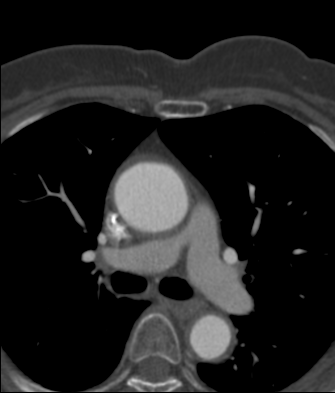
Transverse CT angiogram image through the chest.
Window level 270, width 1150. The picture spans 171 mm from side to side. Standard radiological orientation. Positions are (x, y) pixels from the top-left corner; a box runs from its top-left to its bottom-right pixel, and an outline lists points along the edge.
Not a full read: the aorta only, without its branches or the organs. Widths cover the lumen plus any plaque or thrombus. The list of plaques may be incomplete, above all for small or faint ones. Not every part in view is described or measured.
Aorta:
Ascending aorta outline (146, 153) (160, 156) (175, 170) (188, 197) (188, 206) (184, 216) (174, 226) (163, 231) (142, 231) (131, 226) (123, 219) (114, 199) (119, 171) (133, 157): borderline calibre; not dissected or narrowed, diameter about 39 mm. Non-calcified plaque or thrombus: outline (146, 153) (158, 155) (166, 162) (139, 161) (121, 173) (119, 172) (133, 157), along the anterior wall.
Descending aorta outline (204, 316) (219, 317) (232, 330) (232, 346) (223, 357) (203, 358) (191, 345) (191, 329) (195, 322): single lumen, without aneurysm or stenosis, measuring 23 by 22 mm.
Impression:
Borderline calibre of the ascending aorta. Atherosclerosis, with non-calcified plaque or thrombus.